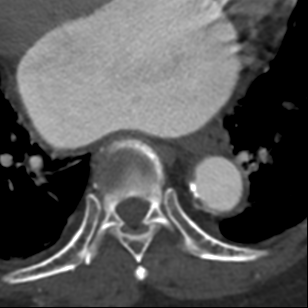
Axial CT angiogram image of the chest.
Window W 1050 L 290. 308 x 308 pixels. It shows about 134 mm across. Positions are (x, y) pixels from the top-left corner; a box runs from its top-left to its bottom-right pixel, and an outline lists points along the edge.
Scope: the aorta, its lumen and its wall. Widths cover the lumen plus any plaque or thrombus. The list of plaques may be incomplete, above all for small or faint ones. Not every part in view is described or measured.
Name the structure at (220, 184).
Contrast-filled lumen of the descending aorta.
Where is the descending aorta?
(188, 157)-(241, 210).
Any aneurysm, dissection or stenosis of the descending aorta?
Single lumen, without aneurysm or stenosis.
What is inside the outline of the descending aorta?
Contrast-filled lumen: near 460 HU. Calcified plaque: (193, 187), along the right wall.
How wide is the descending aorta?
Measuring 24 by 22 mm.